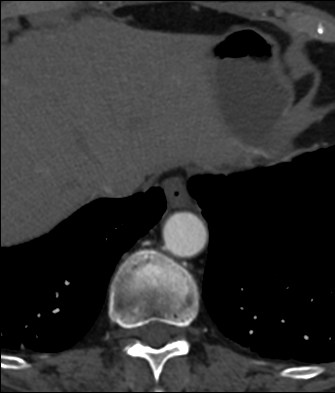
Axial CT angiography image of the aorta.
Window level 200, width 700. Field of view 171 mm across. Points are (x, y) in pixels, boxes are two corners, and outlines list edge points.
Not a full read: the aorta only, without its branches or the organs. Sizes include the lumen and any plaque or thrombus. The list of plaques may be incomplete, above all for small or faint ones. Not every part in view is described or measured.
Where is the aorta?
(165, 214)-(203, 254).
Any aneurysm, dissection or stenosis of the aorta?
No aneurysm, dissection or stenosis.
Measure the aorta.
Measuring 22 by 20 mm.
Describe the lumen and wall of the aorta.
Contrast-filled lumen: about 320 HU.